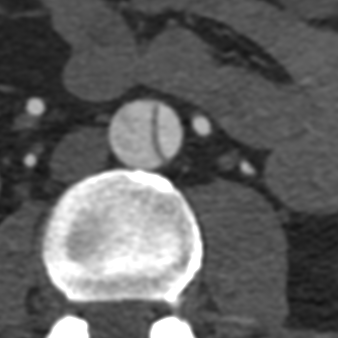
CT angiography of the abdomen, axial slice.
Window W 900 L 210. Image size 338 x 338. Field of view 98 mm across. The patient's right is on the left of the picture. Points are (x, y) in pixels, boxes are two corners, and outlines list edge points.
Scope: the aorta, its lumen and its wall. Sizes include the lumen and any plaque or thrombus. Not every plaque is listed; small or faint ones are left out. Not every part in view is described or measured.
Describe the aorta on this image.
Abdominal aorta: (110, 99)-(180, 170)
- finding: dissected, with a true and a false lumen
- size: about 21 mm across
- true lumen: (168, 133), on the left side, about 380 HU
- false lumen: outline (138, 99) (151, 103) (150, 139) (162, 158) (159, 165) (149, 170) (128, 167) (110, 144) (112, 118), along the right wall, near 330 HU